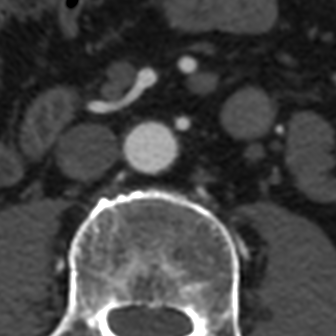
Axial CT angiogram image of the abdomen.
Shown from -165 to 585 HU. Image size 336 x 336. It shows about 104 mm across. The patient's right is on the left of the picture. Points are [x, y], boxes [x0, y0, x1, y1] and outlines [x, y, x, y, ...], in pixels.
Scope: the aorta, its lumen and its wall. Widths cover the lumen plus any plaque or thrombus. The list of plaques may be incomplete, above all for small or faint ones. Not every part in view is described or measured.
Aorta:
Abdominal aorta outline [141, 125, 160, 125, 174, 141, 174, 156, 162, 168, 141, 170, 127, 158, 127, 137]: not aneurysmal, dissected or narrowed, 16 x 14 mm. Patent lumen: near 340 HU.
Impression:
No aneurysm, dissection or stenosis here.